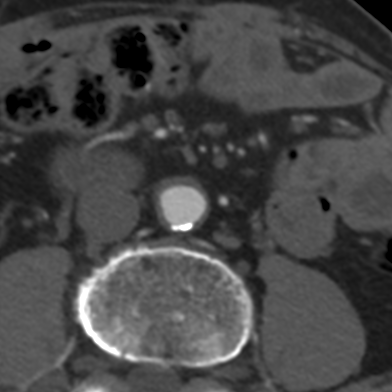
CT angiography of the abdomen, axial slice.
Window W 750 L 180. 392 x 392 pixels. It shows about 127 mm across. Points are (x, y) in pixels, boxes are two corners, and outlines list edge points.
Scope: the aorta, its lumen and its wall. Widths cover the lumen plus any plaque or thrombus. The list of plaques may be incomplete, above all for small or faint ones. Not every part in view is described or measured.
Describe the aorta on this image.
Abdominal aorta: (161, 188)-(203, 233)
- finding: single lumen, without aneurysm or stenosis
- size: diameter about 14 mm
- contrast-filled lumen: about 300 HU
- calcified plaque: (186, 227), along the posterior wall